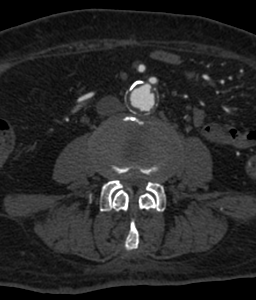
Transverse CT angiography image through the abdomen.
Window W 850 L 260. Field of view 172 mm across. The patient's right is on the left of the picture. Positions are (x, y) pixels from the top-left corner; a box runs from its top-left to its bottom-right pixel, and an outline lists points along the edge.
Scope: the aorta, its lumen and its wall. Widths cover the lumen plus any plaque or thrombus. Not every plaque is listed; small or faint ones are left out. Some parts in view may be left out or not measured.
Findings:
Abdominal aorta (124, 80)-(158, 114): thickened wall, lumen only mildly narrowed, about 23 mm across. Contrast-filled lumen: outline (144, 83) (148, 83) (151, 87) (150, 92) (154, 95) (154, 104) (149, 110) (141, 111) (131, 104) (130, 92) (135, 86) (143, 85), taking 60% of the vessel's area, about 420 HU. Non-calcified plaque or thrombus: (128, 103), on the right posterior side. Wall calcification: (135, 83), along the right anterior wall.
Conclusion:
Wall thickening (plaque or thrombus) of the abdominal aorta. Aortic wall calcification.